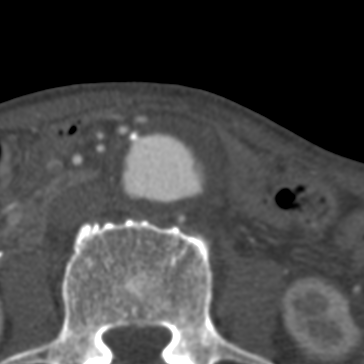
Transverse CT angiography image through the abdomen.
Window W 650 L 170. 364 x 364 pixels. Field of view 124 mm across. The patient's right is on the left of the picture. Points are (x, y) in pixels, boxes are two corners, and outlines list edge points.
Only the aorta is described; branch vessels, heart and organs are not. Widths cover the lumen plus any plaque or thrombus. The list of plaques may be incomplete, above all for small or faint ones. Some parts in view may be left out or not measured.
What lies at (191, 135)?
Non-calcified wall material in the abdominal aorta.
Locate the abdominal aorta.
Outline (157, 113) (180, 115) (199, 124) (208, 133) (218, 169) (218, 180) (208, 200) (194, 212) (170, 220) (148, 218) (128, 208) (116, 194) (108, 170) (110, 152) (120, 133) (134, 121).
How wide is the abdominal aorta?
Diameter about 37 mm.
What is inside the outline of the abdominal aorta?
Lumen: outline (148, 134) (170, 136) (184, 144) (194, 160) (192, 167) (200, 174) (199, 192) (171, 200) (136, 194) (124, 188) (130, 146) (140, 136), about 280 HU. Non-calcified wall material: (191, 135), nearly circumferential. Wall calcification: (133, 136), on the right anterior side.
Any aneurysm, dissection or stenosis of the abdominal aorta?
Aneurysm.